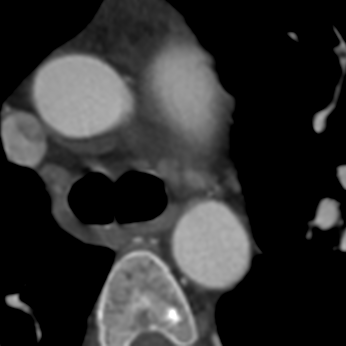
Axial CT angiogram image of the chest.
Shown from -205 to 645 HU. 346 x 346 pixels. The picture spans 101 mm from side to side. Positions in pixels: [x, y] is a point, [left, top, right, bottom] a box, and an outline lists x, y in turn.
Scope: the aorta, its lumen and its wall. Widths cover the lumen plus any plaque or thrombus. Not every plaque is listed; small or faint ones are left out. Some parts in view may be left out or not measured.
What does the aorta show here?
Ascending aorta: [34, 57, 129, 136]
- finding: not aneurysmal, dissected or narrowed
- size: measuring 28 by 23 mm
Descending thoracic aorta: [174, 202, 247, 286]
- finding: not aneurysmal, dissected or narrowed
- size: 25 x 22 mm
- patent lumen: near 350 HU